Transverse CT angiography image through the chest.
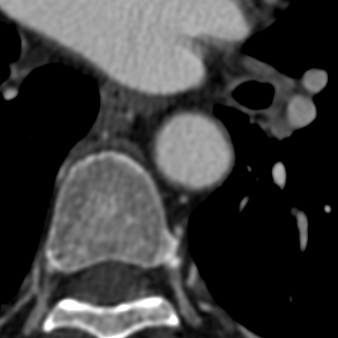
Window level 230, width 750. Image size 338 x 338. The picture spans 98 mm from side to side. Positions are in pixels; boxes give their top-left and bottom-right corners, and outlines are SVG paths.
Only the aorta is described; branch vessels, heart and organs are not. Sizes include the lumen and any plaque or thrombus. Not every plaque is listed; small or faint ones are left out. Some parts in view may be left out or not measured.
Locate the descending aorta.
x1=159 y1=115 x2=229 y2=185.
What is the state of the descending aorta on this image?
Single lumen, without aneurysm or stenosis.
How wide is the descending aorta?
Measuring 22 by 20 mm.
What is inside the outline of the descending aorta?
Patent lumen: near 330 HU.